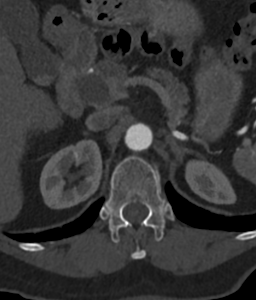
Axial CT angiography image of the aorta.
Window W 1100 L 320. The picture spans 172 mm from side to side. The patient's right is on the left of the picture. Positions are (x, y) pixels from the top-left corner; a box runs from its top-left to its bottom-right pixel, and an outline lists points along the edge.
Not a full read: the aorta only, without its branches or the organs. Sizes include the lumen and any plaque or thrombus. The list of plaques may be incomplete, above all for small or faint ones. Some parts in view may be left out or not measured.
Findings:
Aorta (125, 124)-(151, 150): single lumen, without aneurysm or stenosis, about 18 mm across. Contrast-filled lumen: about 520 HU.
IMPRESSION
No aneurysm, dissection or stenosis here.